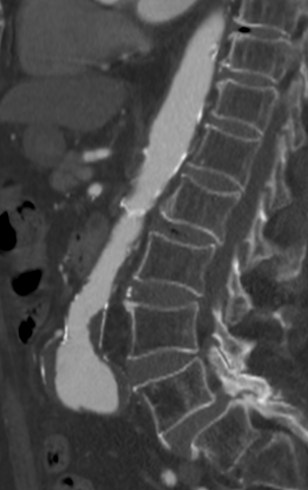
CT angiography of the abdomen, sagittal view.
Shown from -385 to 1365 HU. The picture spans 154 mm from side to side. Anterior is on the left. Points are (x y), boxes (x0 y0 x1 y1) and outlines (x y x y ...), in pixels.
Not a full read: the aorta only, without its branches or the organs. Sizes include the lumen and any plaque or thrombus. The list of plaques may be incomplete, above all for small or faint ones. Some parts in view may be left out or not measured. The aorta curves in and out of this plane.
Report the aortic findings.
Aorta from the descending thoracic part to the abdominal part outline (211 14 221 14 224 27 189 155 143 217 141 230 131 242 130 263 114 279 117 283 86 281 123 212 120 199 135 187 131 179 142 162 138 154 142 144 148 143 151 117 168 93 188 42): no aneurysm, dissection or stenosis, greatest width here about 22 mm. Non-calcified plaque or thrombus: (123 268), near 60 HU. Wall calcification: (131 213); (157 192); (175 169); (183 156); (213 56).
Abdominal aorta outline (88 279 118 285 110 294 100 347 106 352 108 362 119 367 118 371 128 379 130 392 122 412 113 416 76 411 54 401 40 368 42 350 56 332 65 331 65 312 70 300): aneurysm, greatest width here about 33 mm. Patent lumen: outline (89 279 111 283 110 295 104 297 101 308 91 317 87 328 94 353 110 367 116 381 118 405 112 413 98 413 81 406 69 408 58 397 54 382 56 352 70 333 70 324 65 322 69 307), about 670 HU. Non-calcified plaque or thrombus: outline (57 340 59 345 55 352 53 382 60 403 54 401 49 395 44 381 46 375 44 349 48 344); outline (100 310 102 315 99 322 99 338 96 342 102 350 99 357 89 338 88 324); outline (111 364 115 364 118 371 123 372 128 379 127 393 123 399 126 403 121 413 115 412 119 405 119 392). Wall calcification: (65 336); (66 328); (106 305).